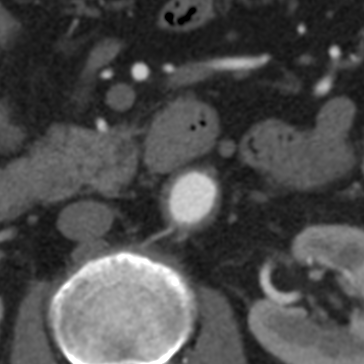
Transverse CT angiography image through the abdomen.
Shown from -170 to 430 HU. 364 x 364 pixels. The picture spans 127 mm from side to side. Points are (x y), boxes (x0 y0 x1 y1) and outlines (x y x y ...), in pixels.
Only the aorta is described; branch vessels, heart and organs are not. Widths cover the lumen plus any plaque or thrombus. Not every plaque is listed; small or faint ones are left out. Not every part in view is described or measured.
Findings:
Abdominal aorta (159 166 221 234): no aneurysm, dissection or stenosis, about 23 mm across. Contrast-filled lumen: outline (188 172 206 174 216 184 216 195 203 217 191 224 178 224 169 211 169 199 176 180), about 300 HU. Non-calcified wall material: outline (184 166 189 166 190 171 181 174 170 189 168 211 172 219 178 225 191 225 213 206 217 207 212 220 194 234 175 232 159 214 159 197 167 179), on the right posterior side; (218 199), on the left side.
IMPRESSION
No aneurysm, dissection or stenosis here. Non-calcified plaque or thrombus.